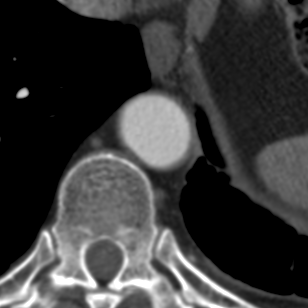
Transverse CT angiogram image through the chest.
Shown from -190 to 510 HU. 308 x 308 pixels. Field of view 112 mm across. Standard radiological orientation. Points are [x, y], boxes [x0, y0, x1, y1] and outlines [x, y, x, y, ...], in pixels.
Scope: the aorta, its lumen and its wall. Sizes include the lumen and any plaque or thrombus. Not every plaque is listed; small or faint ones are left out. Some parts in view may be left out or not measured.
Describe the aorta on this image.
Descending thoracic aorta [117, 92, 190, 166]: single lumen, without aneurysm or stenosis, measuring 28 by 24 mm.